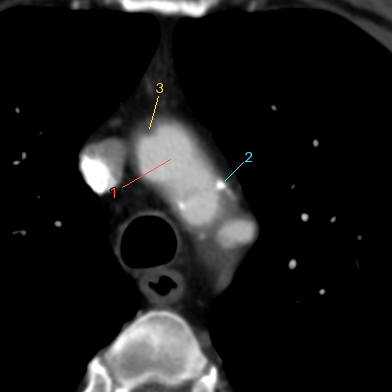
CT angiography of the upper chest, axial slice.
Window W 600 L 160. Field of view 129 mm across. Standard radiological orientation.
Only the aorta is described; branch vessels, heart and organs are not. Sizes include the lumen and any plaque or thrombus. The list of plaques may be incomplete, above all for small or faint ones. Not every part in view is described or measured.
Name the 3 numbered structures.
1. Contrast-filled lumen of the aortic arch.
2. Wall calcification in the aortic arch.
3. Non-calcified plaque or thrombus in the aortic arch.
No aneurysm, dissection or stenosis here. Atherosclerosis, with calcified plaque and non-calcified plaque or thrombus.